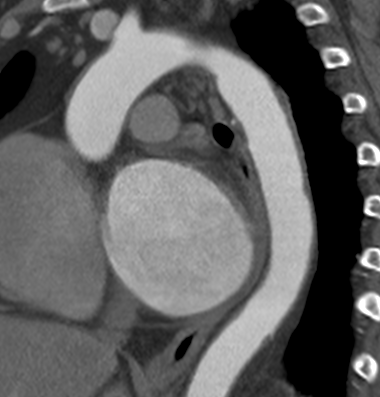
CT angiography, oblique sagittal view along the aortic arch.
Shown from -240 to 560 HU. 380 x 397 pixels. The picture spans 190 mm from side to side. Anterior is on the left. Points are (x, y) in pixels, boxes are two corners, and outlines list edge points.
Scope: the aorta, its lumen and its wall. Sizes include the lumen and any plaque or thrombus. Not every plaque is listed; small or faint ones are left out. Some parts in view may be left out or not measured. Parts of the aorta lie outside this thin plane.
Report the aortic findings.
Aorta from the ascending part to the diaphragm outline (134, 28) (171, 33) (194, 48) (220, 48) (250, 63) (278, 94) (303, 161) (312, 234) (299, 289) (224, 396) (188, 391) (206, 351) (266, 281) (272, 230) (245, 128) (216, 74) (192, 61) (162, 72) (135, 96) (115, 137) (71, 137) (67, 130) (81, 79) (116, 33): single lumen, without aneurysm or stenosis, up to about 28 mm wide on this picture.